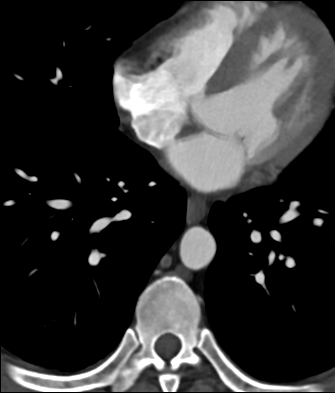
CT angiogram of the chest, axial slice.
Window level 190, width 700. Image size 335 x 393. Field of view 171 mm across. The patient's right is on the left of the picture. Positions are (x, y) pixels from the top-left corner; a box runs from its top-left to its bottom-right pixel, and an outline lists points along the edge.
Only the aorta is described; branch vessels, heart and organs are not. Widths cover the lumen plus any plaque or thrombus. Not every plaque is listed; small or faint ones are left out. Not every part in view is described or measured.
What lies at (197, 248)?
Contrast-filled lumen of the descending aorta.
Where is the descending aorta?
(181, 228)-(214, 268).
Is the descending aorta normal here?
Single lumen, without aneurysm or stenosis.
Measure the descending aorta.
21 x 17 mm.
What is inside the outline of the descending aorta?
Contrast-filled lumen: near 320 HU.